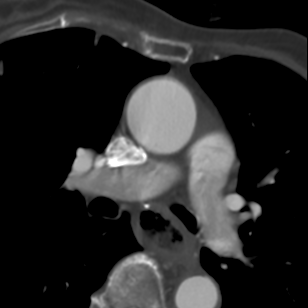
CT angiography of the chest, axial slice.
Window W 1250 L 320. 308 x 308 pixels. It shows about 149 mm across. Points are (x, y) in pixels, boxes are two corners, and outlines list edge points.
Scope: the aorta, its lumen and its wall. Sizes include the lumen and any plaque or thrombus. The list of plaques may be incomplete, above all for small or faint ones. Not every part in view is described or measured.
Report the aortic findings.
Ascending aorta outline (156, 79) (172, 79) (178, 82) (188, 91) (195, 106) (192, 132) (186, 142) (172, 152) (155, 152) (141, 145) (133, 134) (127, 118) (127, 106) (136, 90): slightly wide (borderline), with no dissection or stenosis, measuring 36 by 33 mm. Contrast-filled lumen: near 530 HU.
Descending aorta outline (185, 275) (208, 278) (221, 295) (220, 305) (218, 307) (177, 307) (175, 282): no aneurysm, dissection or stenosis, partly outside the picture.